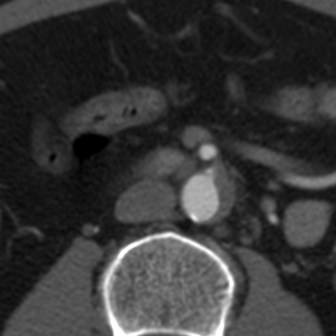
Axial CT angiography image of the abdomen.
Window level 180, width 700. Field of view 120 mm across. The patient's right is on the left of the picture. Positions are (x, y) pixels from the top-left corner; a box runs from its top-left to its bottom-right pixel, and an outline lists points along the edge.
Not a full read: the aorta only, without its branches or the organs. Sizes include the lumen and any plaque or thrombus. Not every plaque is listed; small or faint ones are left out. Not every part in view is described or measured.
FINDINGS
Abdominal aorta (178, 164)-(234, 222): non-enhancing thickening of the wall, 22 x 20 mm. Patent lumen: outline (205, 172) (213, 176) (217, 208) (211, 216) (203, 219) (186, 210) (183, 196) (186, 184), 45% of the cross-section. Wall thickening: (224, 184), on the left side, near 60 HU. Wall calcification: (194, 217), on the right posterior side.
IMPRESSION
Non-enhancing wall thickening of the abdominal aorta. Calcified plaque.